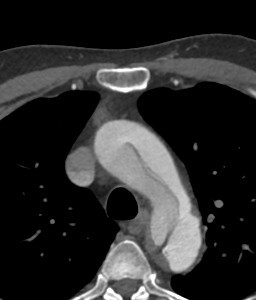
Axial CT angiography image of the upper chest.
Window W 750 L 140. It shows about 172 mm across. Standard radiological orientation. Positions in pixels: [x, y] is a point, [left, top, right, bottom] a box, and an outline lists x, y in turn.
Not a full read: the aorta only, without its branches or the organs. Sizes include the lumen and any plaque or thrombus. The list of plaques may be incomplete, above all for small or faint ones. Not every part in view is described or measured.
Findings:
Aortic arch outline [114, 121, 134, 123, 147, 130, 164, 147, 172, 160, 179, 181, 189, 199, 190, 211, 198, 219, 200, 234, 197, 255, 193, 262, 181, 271, 160, 266, 147, 247, 145, 234, 154, 210, 151, 199, 108, 170, 95, 152, 98, 131, 105, 124]: dissected, with a true and a false lumen, seen along its length, about 36 mm in width. True lumen: outline [125, 143, 139, 162, 147, 163, 146, 167, 141, 167, 144, 174, 166, 189, 166, 193, 172, 191, 174, 194, 177, 222, 159, 245, 151, 237, 154, 210, 151, 199, 108, 170, 98, 158, 98, 155, 113, 154]. False lumen: [183, 241], near 310 HU. Non-calcified plaque or thrombus: [157, 254].
Summary:
Dissection of the aortic arch.